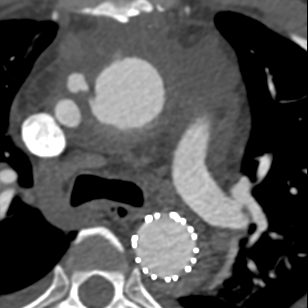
CT angiography of the chest, axial slice.
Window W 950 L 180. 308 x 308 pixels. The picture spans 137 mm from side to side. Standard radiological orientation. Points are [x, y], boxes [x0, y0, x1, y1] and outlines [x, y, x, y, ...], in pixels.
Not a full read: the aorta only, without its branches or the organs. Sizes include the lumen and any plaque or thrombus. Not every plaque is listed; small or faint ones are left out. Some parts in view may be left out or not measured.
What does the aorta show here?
Ascending aorta outline [123, 58, 140, 58, 149, 62, 163, 81, 163, 107, 152, 123, 144, 129, 118, 130, 97, 119, 106, 67]: no aneurysm, dissection or stenosis, measuring 34 by 30 mm.
Descending aorta outline [162, 214, 168, 214, 176, 222, 195, 229, 208, 246, 209, 266, 205, 276, 195, 287, 182, 293, 167, 293, 153, 287, 135, 258, 135, 249, 140, 242, 140, 226, 146, 220, 156, 219]: dissection, measuring 36 by 31 mm. True lumen: [166, 246], on the right anterior side, near 370 HU. Non-calcified plaque or thrombus: outline [198, 235, 203, 237, 209, 250, 209, 266, 203, 279, 195, 287, 182, 293, 167, 293, 153, 287, 146, 276, 171, 282, 194, 268, 192, 262, 198, 261, 197, 252, 200, 250, 200, 245, 196, 241], along the left posterior wall, near 70 HU. Bright stent struts ring the lumen.